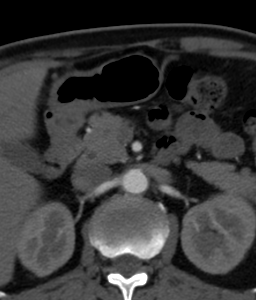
CT angiography of the abdomen, axial slice.
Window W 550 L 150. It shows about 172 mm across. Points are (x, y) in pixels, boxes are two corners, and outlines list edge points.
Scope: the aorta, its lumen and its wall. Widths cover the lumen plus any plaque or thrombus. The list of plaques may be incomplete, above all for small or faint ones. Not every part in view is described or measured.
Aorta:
Abdominal aorta (120, 169)-(147, 193): not aneurysmal, dissected or narrowed, measuring 18 by 17 mm.
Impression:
No aneurysm, dissection or stenosis here.